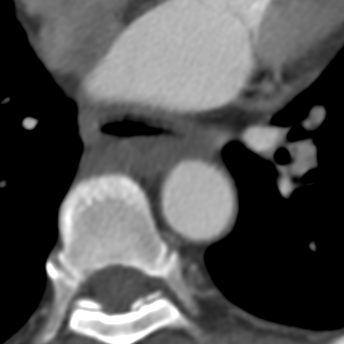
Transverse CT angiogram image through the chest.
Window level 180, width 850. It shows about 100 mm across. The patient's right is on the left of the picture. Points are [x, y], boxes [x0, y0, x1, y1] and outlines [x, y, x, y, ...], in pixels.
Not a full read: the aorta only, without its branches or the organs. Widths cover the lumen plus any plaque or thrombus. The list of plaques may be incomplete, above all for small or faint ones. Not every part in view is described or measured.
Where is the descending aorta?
Outline [181, 162, 203, 162, 229, 185, 232, 211, 227, 223, 211, 237, 183, 235, 166, 218, 164, 186].
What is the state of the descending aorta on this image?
Unremarkable.
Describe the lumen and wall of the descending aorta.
Patent lumen: about 340 HU.
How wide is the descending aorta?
23 x 20 mm.